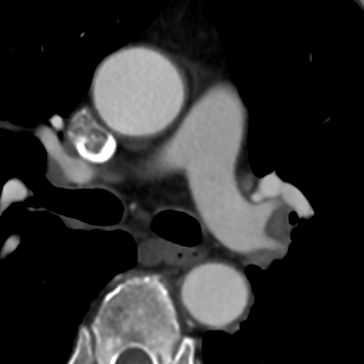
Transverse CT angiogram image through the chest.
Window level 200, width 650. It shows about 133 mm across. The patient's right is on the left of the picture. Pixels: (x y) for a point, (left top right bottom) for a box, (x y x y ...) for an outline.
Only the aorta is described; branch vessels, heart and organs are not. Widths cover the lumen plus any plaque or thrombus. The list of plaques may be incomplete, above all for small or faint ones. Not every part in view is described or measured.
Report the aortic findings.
Ascending aorta: (94 48 181 133)
- finding: single lumen, without aneurysm or stenosis
- size: about 32 mm across
- lumen: near 330 HU
Descending thoracic aorta: (184 264 245 324)
- finding: not aneurysmal, dissected or narrowed
- size: measuring 23 by 22 mm